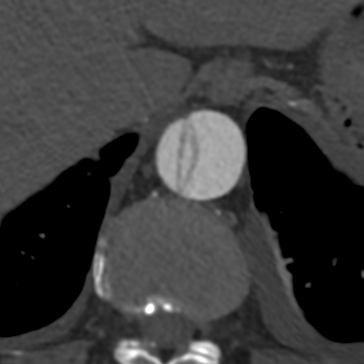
Axial CT angiogram image of the aorta.
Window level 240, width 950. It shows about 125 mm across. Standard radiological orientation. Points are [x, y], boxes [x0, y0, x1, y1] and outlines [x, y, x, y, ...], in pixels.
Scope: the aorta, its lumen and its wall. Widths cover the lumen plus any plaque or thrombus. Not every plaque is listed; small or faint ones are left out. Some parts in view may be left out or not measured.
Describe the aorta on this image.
Aorta: [156, 111, 245, 199]
- finding: dissection
- size: measuring 31 by 30 mm
- true lumen: [174, 153], on the right side, near 360 HU
- false lumen: [219, 159], on the left side, near 380 HU